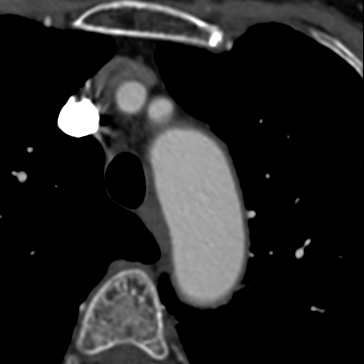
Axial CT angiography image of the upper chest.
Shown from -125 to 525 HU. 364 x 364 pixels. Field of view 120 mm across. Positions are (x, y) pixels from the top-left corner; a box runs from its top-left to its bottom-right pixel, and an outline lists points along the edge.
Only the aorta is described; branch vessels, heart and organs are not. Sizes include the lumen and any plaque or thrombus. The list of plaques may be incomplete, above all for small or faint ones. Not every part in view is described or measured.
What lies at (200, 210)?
Patent lumen of the aortic arch.
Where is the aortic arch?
(148, 104)-(245, 304).
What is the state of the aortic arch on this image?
Single lumen, without aneurysm or stenosis.
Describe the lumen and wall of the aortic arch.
Patent lumen: about 290 HU.
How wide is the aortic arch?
Cut lengthwise, about 26 mm wide.